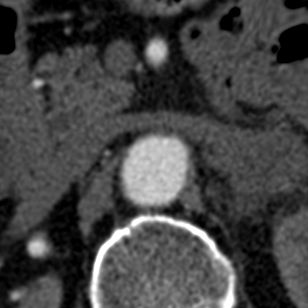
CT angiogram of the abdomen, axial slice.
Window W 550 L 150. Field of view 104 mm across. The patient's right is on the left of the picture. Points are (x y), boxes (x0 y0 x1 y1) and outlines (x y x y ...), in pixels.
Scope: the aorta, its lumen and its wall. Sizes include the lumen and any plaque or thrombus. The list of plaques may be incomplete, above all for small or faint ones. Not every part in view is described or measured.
FINDINGS
Abdominal aorta outline (153 135 177 137 185 145 185 179 167 203 136 203 126 193 123 167 128 152 141 139): single lumen, without aneurysm or stenosis, 25 x 21 mm.
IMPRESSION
No aneurysm, dissection or stenosis here.